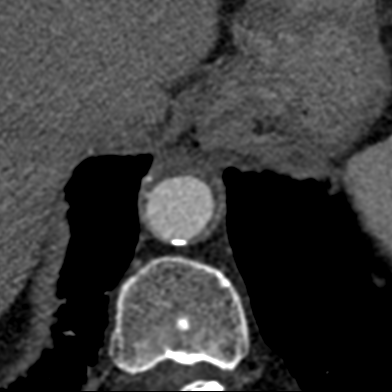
Axial CT angiography image of the aorta.
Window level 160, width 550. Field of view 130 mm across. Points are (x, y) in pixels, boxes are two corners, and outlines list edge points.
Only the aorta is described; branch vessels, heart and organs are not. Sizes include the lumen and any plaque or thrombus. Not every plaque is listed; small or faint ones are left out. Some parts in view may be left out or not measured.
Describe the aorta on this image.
Aorta (140, 157)-(222, 245): no aneurysm, dissection or stenosis, about 28 mm across. Patent lumen: (180, 207), about 220 HU. Non-calcified plaque or thrombus: (183, 167), along the left anterior wall, about 30 HU. Wall calcification: (177, 242), on the posterior side.